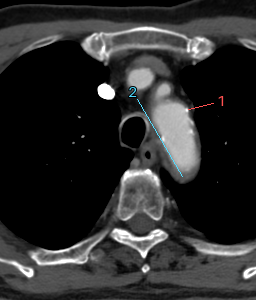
Transverse CT angiogram image through the upper chest.
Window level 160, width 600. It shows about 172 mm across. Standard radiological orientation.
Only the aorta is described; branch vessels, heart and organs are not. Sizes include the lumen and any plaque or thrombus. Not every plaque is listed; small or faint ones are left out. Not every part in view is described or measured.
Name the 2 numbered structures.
1. Calcified plaque in the aortic arch.
2. Non-calcified plaque or thrombus in the aortic arch.
No aneurysm, dissection or stenosis here. Atherosclerosis, with calcified plaque and non-calcified plaque or thrombus.